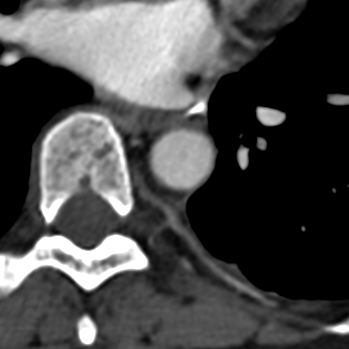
CT angiogram of the chest, axial slice.
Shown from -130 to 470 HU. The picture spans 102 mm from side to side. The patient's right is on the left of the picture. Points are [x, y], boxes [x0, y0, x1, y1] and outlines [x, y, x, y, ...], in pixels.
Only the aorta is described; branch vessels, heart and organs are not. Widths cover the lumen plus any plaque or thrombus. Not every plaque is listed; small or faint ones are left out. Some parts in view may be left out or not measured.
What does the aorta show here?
[{"segment": "descending thoracic aorta", "location": "[157, 134, 207, 184]", "finding": "normal", "size": "measuring 15 by 15 mm"}]